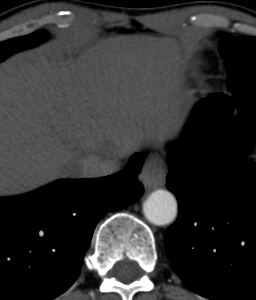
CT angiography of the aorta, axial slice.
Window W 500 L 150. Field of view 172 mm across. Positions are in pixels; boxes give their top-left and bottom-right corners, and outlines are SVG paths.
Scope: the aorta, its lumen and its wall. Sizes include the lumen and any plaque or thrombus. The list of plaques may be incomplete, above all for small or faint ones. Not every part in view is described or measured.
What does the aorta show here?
Aorta x1=144 y1=190 x2=175 y2=224: unremarkable, measuring 23 by 21 mm.